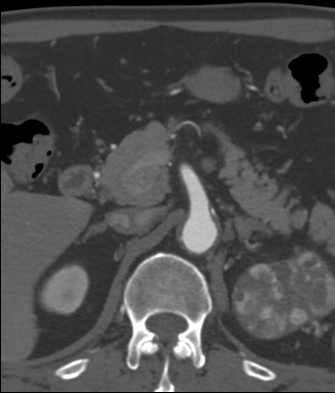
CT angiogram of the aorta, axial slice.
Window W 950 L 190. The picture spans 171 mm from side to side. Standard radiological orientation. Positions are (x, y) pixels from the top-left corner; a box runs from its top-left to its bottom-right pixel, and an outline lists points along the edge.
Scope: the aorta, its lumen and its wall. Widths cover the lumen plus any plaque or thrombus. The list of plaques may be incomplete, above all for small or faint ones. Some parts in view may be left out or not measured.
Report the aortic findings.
Aorta: (182, 211)-(216, 252)
- finding: no aneurysm, dissection or stenosis
- size: 22 x 18 mm